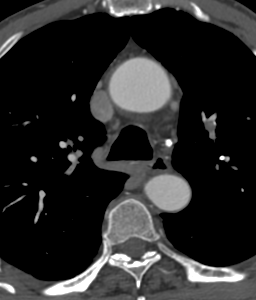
Transverse CT angiography image through the chest.
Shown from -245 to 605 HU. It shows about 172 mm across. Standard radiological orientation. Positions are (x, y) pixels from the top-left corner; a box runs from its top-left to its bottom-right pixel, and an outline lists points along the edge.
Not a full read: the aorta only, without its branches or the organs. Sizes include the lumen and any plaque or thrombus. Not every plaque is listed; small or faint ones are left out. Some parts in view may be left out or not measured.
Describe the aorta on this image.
Ascending aorta: outline (135, 58) (143, 58) (155, 63) (161, 68) (167, 78) (169, 96) (159, 107) (153, 110) (130, 110) (120, 106) (111, 96) (110, 82) (113, 74) (125, 62)
- finding: borderline calibre; not dissected or narrowed
- size: about 36 mm wide, cut at a slant
Descending aorta: outline (161, 175) (177, 177) (186, 184) (189, 191) (188, 199) (179, 208) (161, 208) (149, 197) (146, 191) (146, 185) (153, 178)
- finding: no aneurysm, dissection or stenosis
- size: short axis about 23 mm (oblique cut)